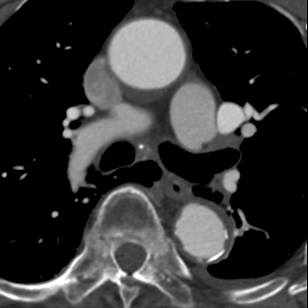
CT angiogram of the chest, axial slice.
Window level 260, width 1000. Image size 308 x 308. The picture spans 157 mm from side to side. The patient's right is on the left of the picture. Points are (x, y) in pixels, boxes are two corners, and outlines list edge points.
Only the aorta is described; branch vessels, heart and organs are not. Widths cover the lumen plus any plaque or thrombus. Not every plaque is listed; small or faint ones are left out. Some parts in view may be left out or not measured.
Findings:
Ascending aorta (109, 19)-(185, 88): borderline in width, below aneurysm size; no dissection or stenosis, measuring 39 by 36 mm. Lumen: near 480 HU.
Descending thoracic aorta (170, 200)-(234, 263): wider than usual, about 32 mm across. Lumen: (201, 231), near 430 HU. Non-calcified wall material: (177, 242), on the right posterior side; (225, 218), on the left anterior side. Wall calcification: (215, 257), along the posterior wall.
Impression:
Borderline calibre of the ascending aorta. Mild dilatation of the descending thoracic aorta. Calcified plaque and non-calcified plaque or thrombus.